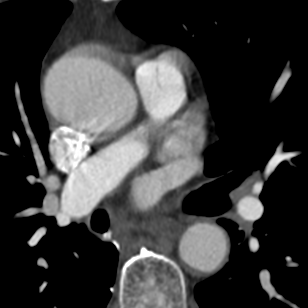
Axial CT angiogram image of the chest.
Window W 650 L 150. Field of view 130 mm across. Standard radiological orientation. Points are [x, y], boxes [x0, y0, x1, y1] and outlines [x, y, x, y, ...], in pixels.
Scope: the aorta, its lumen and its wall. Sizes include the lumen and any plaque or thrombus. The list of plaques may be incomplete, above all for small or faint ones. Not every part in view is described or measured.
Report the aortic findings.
Ascending aorta outline [76, 49, 84, 49, 93, 57, 98, 57, 112, 66, 135, 92, 136, 105, 132, 117, 119, 129, 96, 130, 73, 126, 57, 119, 49, 110, 44, 95, 47, 73, 62, 57]: no dissection or stenosis seen; the true width is hard to judge on this cut, short axis about 31 mm (oblique cut).
Descending aorta outline [199, 223, 219, 228, 225, 239, 225, 254, 211, 274, 188, 271, 180, 255, 183, 235]: not aneurysmal, dissected or narrowed, 22 x 19 mm. Patent lumen: near 250 HU.